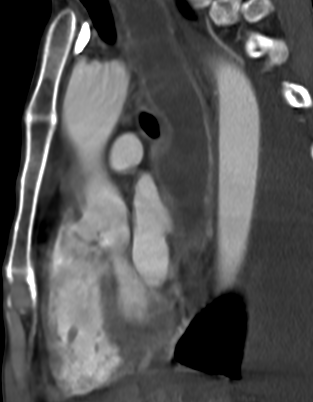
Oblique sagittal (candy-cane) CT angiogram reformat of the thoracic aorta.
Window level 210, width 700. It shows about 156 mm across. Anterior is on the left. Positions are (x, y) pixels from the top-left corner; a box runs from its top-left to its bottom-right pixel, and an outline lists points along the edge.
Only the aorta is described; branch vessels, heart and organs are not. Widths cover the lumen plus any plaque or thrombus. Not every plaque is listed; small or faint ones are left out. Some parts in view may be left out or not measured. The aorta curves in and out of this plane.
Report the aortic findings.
Ascending aorta outline (110, 62) (126, 65) (130, 78) (119, 115) (100, 150) (100, 170) (115, 188) (126, 208) (128, 231) (86, 231) (82, 209) (86, 205) (85, 189) (90, 172) (87, 169) (86, 172) (83, 160) (68, 133) (64, 121) (64, 102) (69, 78) (75, 67) (88, 67) (90, 64): not aneurysmal, dissected or narrowed, up to about 28 mm wide on this picture.
Descending thoracic aorta outline (220, 62) (241, 67) (239, 70) (248, 80) (258, 112) (258, 153) (251, 216) (240, 262) (233, 268) (232, 273) (227, 271) (225, 277) (220, 263) (219, 241) (219, 70) (212, 68) (214, 64): not aneurysmal, dissected or narrowed, up to about 20 mm wide on this picture.